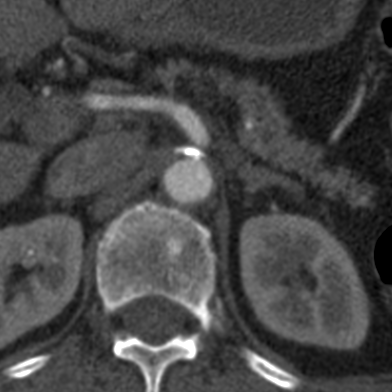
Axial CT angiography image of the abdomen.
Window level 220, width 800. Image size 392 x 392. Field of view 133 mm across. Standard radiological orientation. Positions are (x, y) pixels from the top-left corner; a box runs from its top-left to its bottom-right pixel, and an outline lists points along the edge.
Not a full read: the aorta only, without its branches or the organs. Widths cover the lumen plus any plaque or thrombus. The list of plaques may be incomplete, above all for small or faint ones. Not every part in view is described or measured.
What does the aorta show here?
[{"segment": "abdominal aorta", "location": "outline (182, 147) (198, 147) (204, 153) (210, 187) (202, 197) (176, 199) (166, 185) (166, 173) (178, 161) (178, 151)", "finding": "no aneurysm, dissection or stenosis", "size": "about 15 mm wide, cut at a slant", "patent lumen": "about 310 HU", "calcified plaque": "(189, 151), along the anterior wall"}]